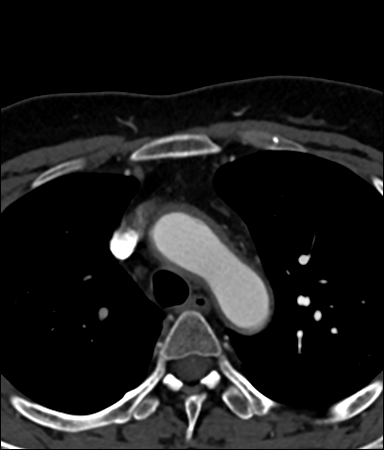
Transverse CT angiography image through the upper chest.
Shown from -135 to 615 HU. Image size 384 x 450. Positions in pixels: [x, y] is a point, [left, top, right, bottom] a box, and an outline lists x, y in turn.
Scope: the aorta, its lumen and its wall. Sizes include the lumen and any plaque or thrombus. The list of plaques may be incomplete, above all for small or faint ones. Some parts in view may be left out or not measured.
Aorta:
Aortic arch outline [170, 204, 193, 206, 219, 225, 227, 236, 228, 243, 250, 260, 263, 276, 264, 282, 269, 288, 270, 304, 260, 321, 258, 332, 242, 332, 229, 324, 204, 287, 185, 275, 162, 266, 146, 247, 146, 241, 152, 237, 159, 221, 156, 212, 161, 207]: single lumen, without aneurysm or stenosis. Patent lumen: outline [173, 213, 188, 216, 197, 224, 204, 225, 229, 254, 258, 277, 266, 294, 266, 312, 259, 321, 248, 326, 242, 326, 232, 321, 222, 308, 208, 277, 213, 273, 212, 269, 209, 272, 204, 269, 205, 275, 195, 272, 169, 258, 159, 249, 153, 231, 164, 216], about 360 HU. Non-calcified wall material: outline [147, 240, 153, 243, 167, 261, 185, 267, 203, 278, 213, 288, 221, 308, 216, 306, 217, 303, 206, 287, 176, 272, 171, 267, 167, 269, 162, 266, 146, 246]; outline [170, 204, 193, 206, 219, 225, 227, 236, 228, 243, 255, 265, 264, 281, 262, 282, 254, 272, 228, 252, 221, 244, 221, 239, 211, 228, 188, 212, 174, 212, 172, 210, 164, 215, 156, 213, 158, 209].
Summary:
No aneurysm, dissection or stenosis here. Atherosclerosis, with non-calcified plaque or thrombus.